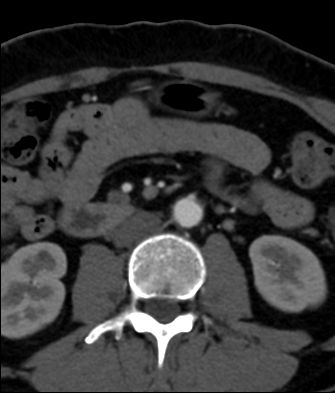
Transverse CT angiogram image through the abdomen.
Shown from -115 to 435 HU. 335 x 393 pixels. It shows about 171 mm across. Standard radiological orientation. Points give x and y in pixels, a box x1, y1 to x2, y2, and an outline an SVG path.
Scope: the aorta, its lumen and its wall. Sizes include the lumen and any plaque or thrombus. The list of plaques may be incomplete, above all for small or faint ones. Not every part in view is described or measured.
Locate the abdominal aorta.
x1=174 y1=198 x2=201 y2=226.
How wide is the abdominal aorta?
15 x 13 mm.
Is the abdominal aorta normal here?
Normal.
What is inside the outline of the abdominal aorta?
Patent lumen: about 250 HU.